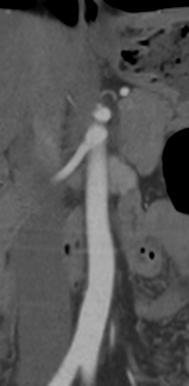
CT angiogram of the abdomen, coronal view.
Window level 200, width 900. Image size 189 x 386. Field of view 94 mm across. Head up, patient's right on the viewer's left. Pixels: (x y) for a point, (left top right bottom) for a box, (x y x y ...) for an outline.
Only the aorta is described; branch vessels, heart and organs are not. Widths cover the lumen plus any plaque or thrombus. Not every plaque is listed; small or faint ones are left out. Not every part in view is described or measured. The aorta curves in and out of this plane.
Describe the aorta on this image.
Abdominal aorta outline (94 150 100 151 104 161 105 212 113 256 113 274 109 302 95 360 65 360 78 331 79 318 90 284 87 205 89 171): not aneurysmal, dissected or narrowed, greatest width here about 12 mm.